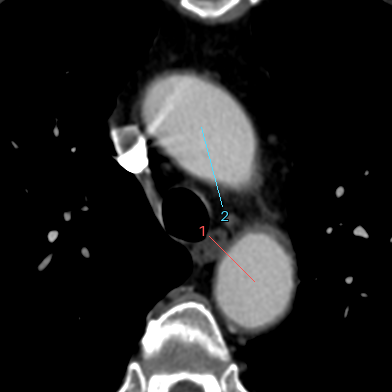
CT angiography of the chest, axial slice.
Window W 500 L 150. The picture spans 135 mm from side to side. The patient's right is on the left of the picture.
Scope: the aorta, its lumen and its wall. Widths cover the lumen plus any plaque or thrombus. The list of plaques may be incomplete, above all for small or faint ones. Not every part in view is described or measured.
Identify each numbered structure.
1. Patent lumen of the descending aorta.
2. Patent lumen of the ascending aorta.
No aneurysm, dissection or stenosis here.